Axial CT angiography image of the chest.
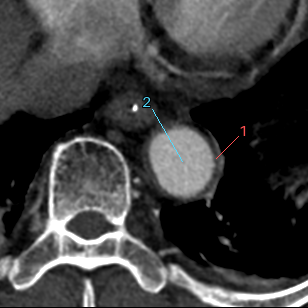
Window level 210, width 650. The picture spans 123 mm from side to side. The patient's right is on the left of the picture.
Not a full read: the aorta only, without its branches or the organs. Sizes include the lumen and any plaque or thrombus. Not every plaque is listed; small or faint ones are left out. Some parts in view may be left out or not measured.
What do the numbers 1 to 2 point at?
1. Non-calcified plaque or thrombus in the descending aorta.
2. Contrast-filled lumen of the descending aorta.
No aneurysm, dissection or stenosis here. Atherosclerosis, with non-calcified plaque or thrombus.